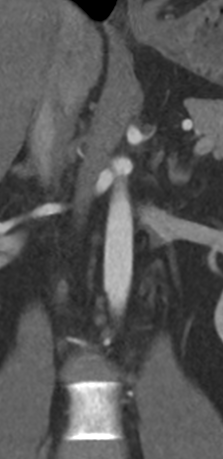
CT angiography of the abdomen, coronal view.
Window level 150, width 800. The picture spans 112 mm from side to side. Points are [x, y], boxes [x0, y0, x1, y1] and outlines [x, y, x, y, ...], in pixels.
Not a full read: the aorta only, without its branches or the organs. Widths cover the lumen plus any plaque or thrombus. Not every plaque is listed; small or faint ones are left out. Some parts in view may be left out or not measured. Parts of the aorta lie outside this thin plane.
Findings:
Abdominal aorta outline [116, 185, 122, 185, 131, 220, 131, 272, 124, 301, 119, 305, 111, 303, 110, 294, 105, 287, 107, 225, 113, 199, 119, 190]: unremarkable, only partly in this plane.
Conclusion:
Normal aorta here.